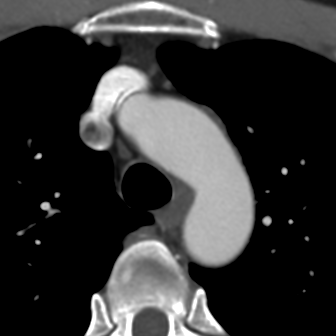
CT angiography of the upper chest, axial slice.
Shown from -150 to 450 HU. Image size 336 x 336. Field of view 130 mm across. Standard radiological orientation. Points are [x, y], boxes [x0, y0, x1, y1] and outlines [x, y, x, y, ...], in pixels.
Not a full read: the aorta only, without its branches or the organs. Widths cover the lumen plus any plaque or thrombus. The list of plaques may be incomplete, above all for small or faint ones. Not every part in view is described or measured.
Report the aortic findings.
[{"segment": "aortic arch", "location": "outline [129, 93, 145, 93, 154, 99, 178, 100, 195, 107, 215, 123, 232, 149, 248, 181, 251, 226, 239, 250, 223, 263, 204, 263, 188, 249, 184, 239, 184, 223, 195, 201, 195, 189, 149, 157, 122, 129, 118, 121, 118, 106]", "finding": "unremarkable", "size": "seen along its length, about 26 mm in width", "patent lumen": "near 280 HU"}]